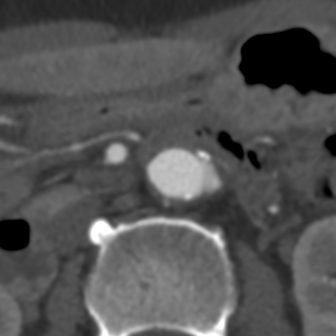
Transverse CT angiogram image through the abdomen.
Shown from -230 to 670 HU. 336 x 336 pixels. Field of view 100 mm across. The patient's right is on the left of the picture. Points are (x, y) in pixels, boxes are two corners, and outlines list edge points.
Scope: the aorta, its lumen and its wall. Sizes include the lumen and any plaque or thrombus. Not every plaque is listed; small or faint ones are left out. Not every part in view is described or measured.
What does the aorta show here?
Abdominal aorta: (148, 148)-(215, 197)
- finding: no aneurysm, dissection or stenosis
- size: about 15 mm wide, cut at a slant
- lumen: near 440 HU